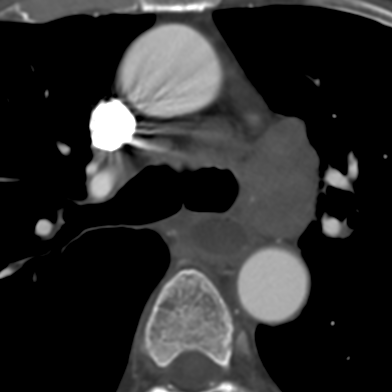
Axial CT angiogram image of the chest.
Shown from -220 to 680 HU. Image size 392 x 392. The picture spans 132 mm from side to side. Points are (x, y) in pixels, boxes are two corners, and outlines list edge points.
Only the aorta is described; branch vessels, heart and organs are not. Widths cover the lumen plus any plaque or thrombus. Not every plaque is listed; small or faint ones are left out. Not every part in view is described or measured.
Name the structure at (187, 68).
Patent lumen of the ascending aorta.
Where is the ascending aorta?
(120, 24)-(221, 115).
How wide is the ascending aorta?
Diameter about 32 mm.
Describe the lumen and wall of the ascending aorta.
Patent lumen: near 380 HU.
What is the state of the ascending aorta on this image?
Not aneurysmal, dissected or narrowed.
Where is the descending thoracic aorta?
(238, 248)-(306, 320).
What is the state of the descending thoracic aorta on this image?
Not aneurysmal, dissected or narrowed.
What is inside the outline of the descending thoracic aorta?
Patent lumen: about 390 HU.
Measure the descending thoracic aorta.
Diameter about 24 mm.